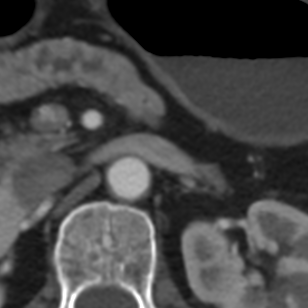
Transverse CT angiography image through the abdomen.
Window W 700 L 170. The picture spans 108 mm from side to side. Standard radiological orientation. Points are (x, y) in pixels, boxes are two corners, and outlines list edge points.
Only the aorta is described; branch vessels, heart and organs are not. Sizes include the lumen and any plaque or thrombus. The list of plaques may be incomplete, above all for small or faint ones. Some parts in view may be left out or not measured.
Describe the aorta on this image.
Abdominal aorta: outline (122, 158) (136, 158) (147, 169) (147, 187) (137, 197) (120, 197) (108, 181) (110, 168)
- finding: normal
- size: 14 x 14 mm